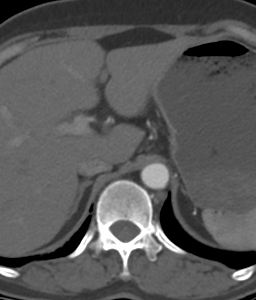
CT angiogram of the aorta, axial slice.
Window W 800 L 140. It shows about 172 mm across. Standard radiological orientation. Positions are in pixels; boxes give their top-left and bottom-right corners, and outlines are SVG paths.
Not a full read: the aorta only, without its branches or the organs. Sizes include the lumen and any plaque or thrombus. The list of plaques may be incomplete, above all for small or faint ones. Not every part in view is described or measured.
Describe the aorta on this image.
Aorta x1=143 y1=165 x2=166 y2=186: normal, diameter about 16 mm. Patent lumen: about 300 HU.